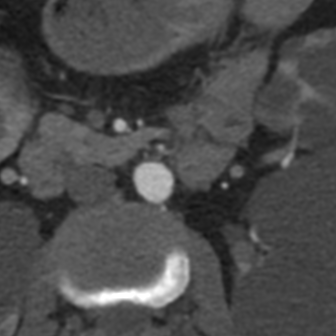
Transverse CT angiography image through the abdomen.
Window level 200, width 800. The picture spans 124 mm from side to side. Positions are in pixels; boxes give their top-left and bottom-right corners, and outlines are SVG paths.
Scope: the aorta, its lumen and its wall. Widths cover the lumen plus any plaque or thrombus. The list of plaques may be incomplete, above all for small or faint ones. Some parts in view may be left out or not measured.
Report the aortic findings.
Abdominal aorta x1=135 y1=162 x2=172 y2=201: not aneurysmal, dissected or narrowed, 16 x 13 mm. Patent lumen: near 350 HU.